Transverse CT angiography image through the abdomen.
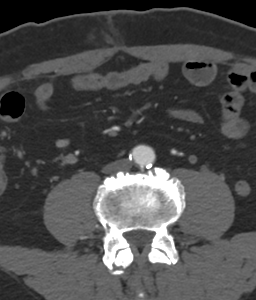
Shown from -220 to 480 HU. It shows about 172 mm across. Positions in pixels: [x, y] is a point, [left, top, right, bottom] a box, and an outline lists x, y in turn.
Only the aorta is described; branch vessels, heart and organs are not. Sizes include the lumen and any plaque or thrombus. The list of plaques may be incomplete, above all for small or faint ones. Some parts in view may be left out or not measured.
Findings:
Abdominal aorta [130, 146, 153, 168]: no aneurysm, dissection or stenosis, measuring 17 by 14 mm. Calcified plaque: [130, 157], along the right wall; [149, 166], along the left posterior wall.
Summary:
No aneurysm, dissection or stenosis here. Atherosclerosis, with calcified plaque.